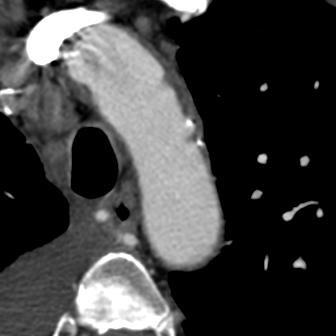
Axial CT angiogram image of the upper chest.
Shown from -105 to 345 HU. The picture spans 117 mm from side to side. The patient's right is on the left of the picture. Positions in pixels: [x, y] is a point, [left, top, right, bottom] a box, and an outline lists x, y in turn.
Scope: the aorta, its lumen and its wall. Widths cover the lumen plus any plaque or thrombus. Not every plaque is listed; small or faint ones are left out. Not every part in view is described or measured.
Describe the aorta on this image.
[{"segment": "aortic arch", "location": "outline [96, 23, 126, 33, 159, 64, 161, 84, 174, 93, 180, 114, 192, 122, 188, 140, 197, 147, 217, 209, 215, 240, 197, 260, 171, 261, 158, 252, 146, 226, 141, 175, 131, 147, 102, 113, 92, 89, 63, 66, 63, 56, 81, 39, 81, 31]", "finding": "not aneurysmal, dissected or narrowed", "size": "seen along its length, about 25 mm in width", "patent lumen": "about 210 HU"}]